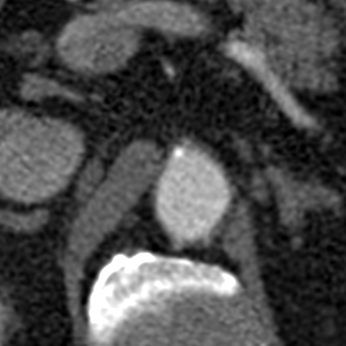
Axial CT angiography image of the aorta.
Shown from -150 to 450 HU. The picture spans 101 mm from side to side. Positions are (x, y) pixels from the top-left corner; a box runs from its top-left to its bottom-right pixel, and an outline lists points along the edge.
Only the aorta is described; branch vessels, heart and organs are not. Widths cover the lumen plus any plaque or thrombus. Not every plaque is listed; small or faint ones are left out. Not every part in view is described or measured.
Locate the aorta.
Outline (174, 151) (202, 153) (228, 183) (233, 209) (214, 235) (179, 239) (158, 214) (158, 183).
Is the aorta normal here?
Not aneurysmal, dissected or narrowed.
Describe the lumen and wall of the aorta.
Lumen: near 260 HU. Non-calcified plaque or thrombus: (224, 218), on the left posterior side, near 60 HU. Calcified plaque: (178, 153), along the right anterior wall.
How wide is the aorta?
About 24 mm across.